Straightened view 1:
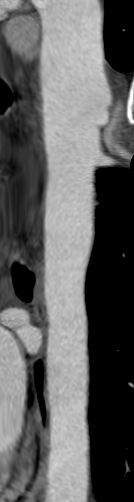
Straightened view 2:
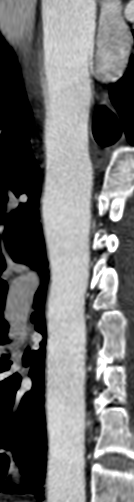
CT angiography: the aorta straightened along its center line, two perpendicular views.
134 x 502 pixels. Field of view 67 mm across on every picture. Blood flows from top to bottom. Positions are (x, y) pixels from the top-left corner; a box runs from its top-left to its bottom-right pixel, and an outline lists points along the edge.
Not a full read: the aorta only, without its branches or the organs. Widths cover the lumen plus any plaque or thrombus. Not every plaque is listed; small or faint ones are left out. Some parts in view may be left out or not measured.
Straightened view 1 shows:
[{"segment": "aorta from the ascending part to the descending thoracic part", "location": "outline (31, 0) (98, 0) (103, 72) (111, 96) (106, 119) (98, 131) (101, 152) (111, 159) (96, 165) (92, 171) (93, 226) (82, 287) (87, 358) (86, 501) (44, 501) (51, 426) (47, 390) (49, 320) (44, 280) (45, 196) (49, 170) (40, 93) (42, 26) (39, 11)", "finding": "no aneurysm, dissection or stenosis", "size": "greatest width here about 33 mm"}]
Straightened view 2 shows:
[{"segment": "aorta from the ascending part to the descending thoracic part", "location": "outline (42, 0) (95, 0) (91, 31) (94, 69) (87, 117) (88, 155) (92, 164) (92, 230) (88, 234) (90, 262) (83, 276) (82, 295) (86, 331) (85, 501) (47, 501) (47, 308) (51, 267) (42, 218) (46, 181) (46, 108) (41, 83) (44, 57)", "finding": "single lumen, without aneurysm or stenosis", "size": "up to about 26 mm wide on this picture"}]
Conclusion:
No aneurysm, dissection or stenosis here.